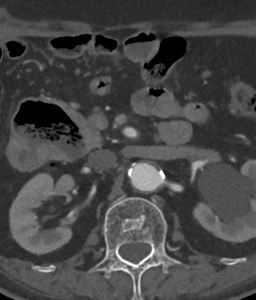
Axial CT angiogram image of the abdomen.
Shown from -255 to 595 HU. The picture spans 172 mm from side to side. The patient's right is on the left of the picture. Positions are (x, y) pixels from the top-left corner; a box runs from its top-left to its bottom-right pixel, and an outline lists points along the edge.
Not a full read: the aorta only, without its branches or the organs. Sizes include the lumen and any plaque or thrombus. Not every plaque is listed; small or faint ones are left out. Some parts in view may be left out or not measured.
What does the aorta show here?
Abdominal aorta: outline (138, 164) (149, 164) (157, 170) (160, 170) (164, 175) (164, 179) (152, 189) (141, 190) (137, 188) (128, 175) (128, 170) (132, 165)
- finding: not aneurysmal, dissected or narrowed
- size: short axis about 18 mm (oblique cut)
- calcified plaque: (130, 172), on the right side; (161, 173), on the left side